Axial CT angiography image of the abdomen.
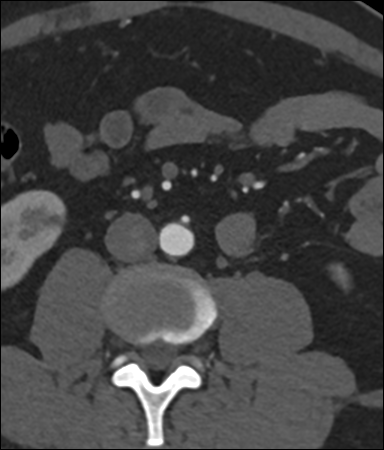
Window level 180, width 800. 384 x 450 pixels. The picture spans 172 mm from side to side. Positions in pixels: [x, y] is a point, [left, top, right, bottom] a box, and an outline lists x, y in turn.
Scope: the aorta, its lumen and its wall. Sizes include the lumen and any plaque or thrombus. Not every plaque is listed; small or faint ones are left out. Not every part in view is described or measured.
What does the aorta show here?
Abdominal aorta: [161, 224, 192, 254]
- finding: no aneurysm, dissection or stenosis
- size: about 15 mm across